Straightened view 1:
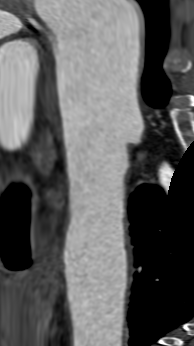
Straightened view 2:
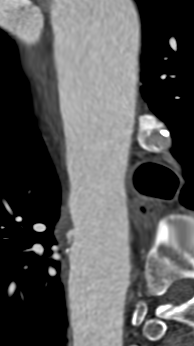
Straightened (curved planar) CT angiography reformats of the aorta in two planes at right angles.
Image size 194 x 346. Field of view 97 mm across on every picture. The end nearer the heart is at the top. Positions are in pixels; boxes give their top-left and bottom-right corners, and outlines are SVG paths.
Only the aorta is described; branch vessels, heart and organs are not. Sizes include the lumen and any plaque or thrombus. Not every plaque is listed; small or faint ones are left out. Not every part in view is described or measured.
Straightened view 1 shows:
Aorta from the ascending part to the descending thoracic part x1=40 y1=0 x2=142 y2=345: mildly dilated in the ascending part and in the arch, greatest width here about 42 mm. Non-calcified wall material: (x=129, y=260).
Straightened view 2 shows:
Aorta from the ascending part to the descending thoracic part x1=50 y1=0 x2=138 y2=345: wider than usual in the ascending part and in the arch, greatest width here about 42 mm. Non-calcified wall material: (x=66, y=224); (x=67, y=185).
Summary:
Mild dilatation of the ascending aorta and aortic arch. Atherosclerosis, with non-calcified plaque or thrombus.